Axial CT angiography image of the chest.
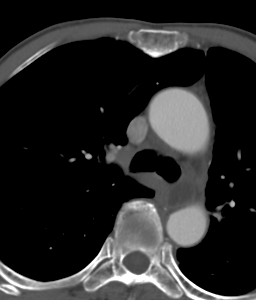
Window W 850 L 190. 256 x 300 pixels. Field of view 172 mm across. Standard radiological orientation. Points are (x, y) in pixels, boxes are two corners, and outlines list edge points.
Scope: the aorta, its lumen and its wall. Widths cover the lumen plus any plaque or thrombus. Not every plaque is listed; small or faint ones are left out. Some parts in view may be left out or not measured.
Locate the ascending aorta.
(150, 89)-(207, 151).
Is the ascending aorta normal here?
Slightly wide (borderline), with no dissection or stenosis.
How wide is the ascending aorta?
Short axis about 35 mm (oblique cut).
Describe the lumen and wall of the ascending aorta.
Contrast-filled lumen: near 330 HU.
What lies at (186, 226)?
Contrast-filled lumen of the descending aorta.
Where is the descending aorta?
(167, 207)-(204, 244).
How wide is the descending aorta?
Diameter about 25 mm.
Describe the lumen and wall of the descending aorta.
Contrast-filled lumen: near 320 HU.
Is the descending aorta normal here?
Not aneurysmal, dissected or narrowed.